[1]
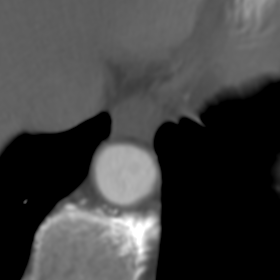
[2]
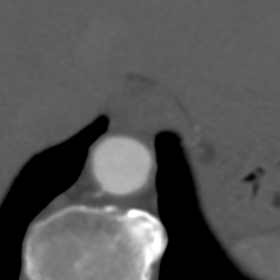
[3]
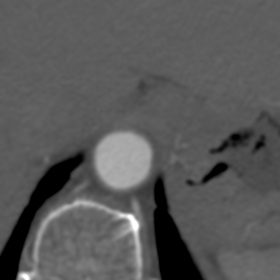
Axial CT angiogram series of the aorta from top to bottom.
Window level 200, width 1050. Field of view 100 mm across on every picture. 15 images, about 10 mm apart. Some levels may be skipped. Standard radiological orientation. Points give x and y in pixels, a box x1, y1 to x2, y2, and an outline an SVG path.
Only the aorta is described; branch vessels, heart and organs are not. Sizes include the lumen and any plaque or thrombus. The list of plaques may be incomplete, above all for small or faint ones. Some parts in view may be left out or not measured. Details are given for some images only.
Image 2. Aorta x1=94 y1=139 x2=149 y2=192: single lumen, without aneurysm or stenosis, measuring 20 by 19 mm.
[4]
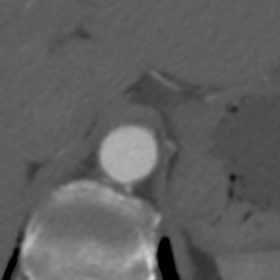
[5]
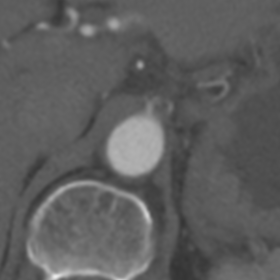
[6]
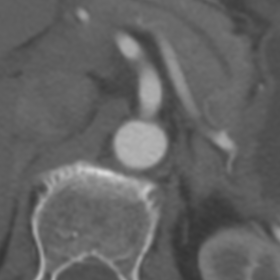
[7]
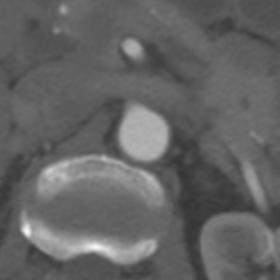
Image 6. Aorta x1=117 y1=122 x2=164 y2=166: not aneurysmal, dissected or narrowed, about 17 mm across.
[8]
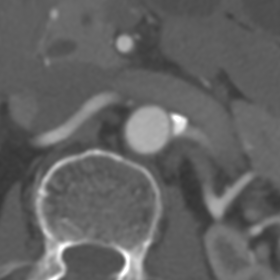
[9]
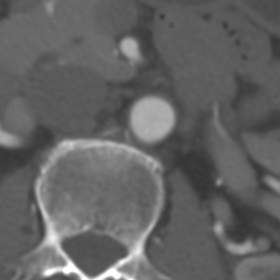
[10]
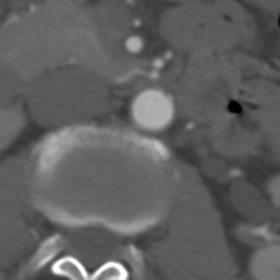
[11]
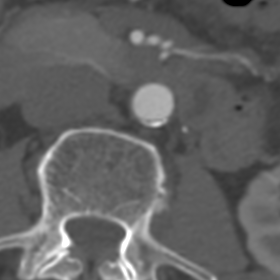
Image 10. Abdominal aorta x1=133 y1=90 x2=172 y2=127: not aneurysmal, dissected or narrowed, diameter about 14 mm.
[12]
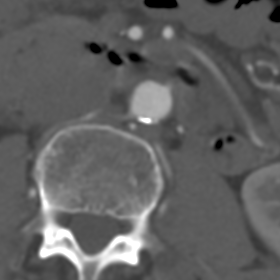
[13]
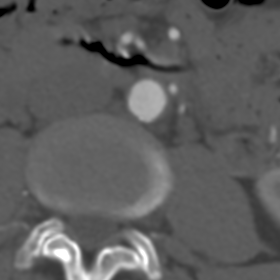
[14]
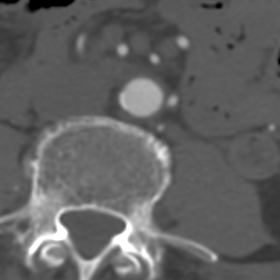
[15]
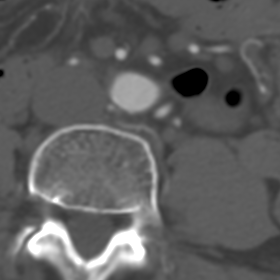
Image 14. Abdominal aorta x1=124 y1=79 x2=161 y2=114: not aneurysmal, dissected or narrowed, 14 x 13 mm.
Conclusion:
No aneurysm, dissection or stenosis on these images. Atherosclerosis, with aortic wall calcification.